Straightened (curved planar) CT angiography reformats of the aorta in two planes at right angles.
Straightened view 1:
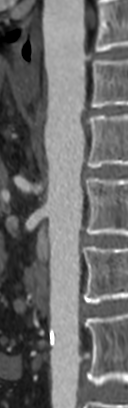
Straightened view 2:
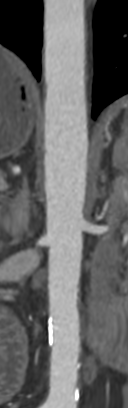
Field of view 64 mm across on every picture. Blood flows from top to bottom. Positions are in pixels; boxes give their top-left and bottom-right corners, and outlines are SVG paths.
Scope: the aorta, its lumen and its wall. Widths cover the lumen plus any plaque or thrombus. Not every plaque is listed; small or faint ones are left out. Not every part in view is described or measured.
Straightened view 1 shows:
Aorta from the descending thoracic part to the abdominal part x1=42 y1=0 x2=84 y2=407: no aneurysm, dissection or stenosis, greatest width here about 19 mm. Non-calcified plaque or thrombus: outline M44 83L49 85L48 102L44 101Z. Calcified plaque: (x=52, y=337).
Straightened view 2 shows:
Aorta from the descending thoracic part to the abdominal part x1=43 y1=0 x2=85 y2=407: not aneurysmal, dissected or narrowed, up to about 20 mm wide on this picture. Calcified plaque: (x=50, y=329); (x=77, y=395).
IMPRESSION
No aneurysm, dissection or stenosis here. Atherosclerosis, with calcified and non-calcified wall material.